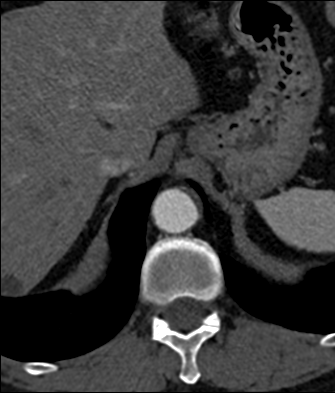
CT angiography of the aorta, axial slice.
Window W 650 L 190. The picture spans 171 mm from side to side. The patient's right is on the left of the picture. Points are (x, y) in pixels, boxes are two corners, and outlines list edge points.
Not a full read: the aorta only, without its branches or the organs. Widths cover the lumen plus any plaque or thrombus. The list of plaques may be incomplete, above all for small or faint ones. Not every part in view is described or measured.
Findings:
Aorta (153, 189)-(201, 231): not aneurysmal, dissected or narrowed, 25 x 22 mm. Non-calcified wall material: outline (183, 189) (189, 189) (201, 201) (201, 214) (198, 215) (194, 203) (182, 192), on the left anterior side.
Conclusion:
No aneurysm, dissection or stenosis here. Atherosclerosis, with non-calcified plaque or thrombus.